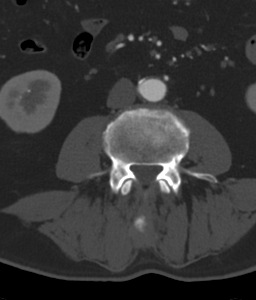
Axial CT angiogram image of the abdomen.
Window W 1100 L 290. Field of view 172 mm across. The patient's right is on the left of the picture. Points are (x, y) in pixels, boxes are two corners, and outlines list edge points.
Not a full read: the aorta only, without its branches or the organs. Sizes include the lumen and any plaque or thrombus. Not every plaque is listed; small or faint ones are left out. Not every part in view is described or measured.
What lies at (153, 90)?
Contrast-filled lumen of the abdominal aorta.
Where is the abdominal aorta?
(137, 75)-(166, 100).
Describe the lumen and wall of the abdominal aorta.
Contrast-filled lumen: outline (149, 79) (159, 80) (165, 86) (164, 94) (158, 100) (148, 100) (138, 90) (139, 83), about 440 HU.
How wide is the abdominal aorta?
Measuring 21 by 17 mm.
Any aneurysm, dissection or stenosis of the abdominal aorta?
No aneurysm, dissection or stenosis.